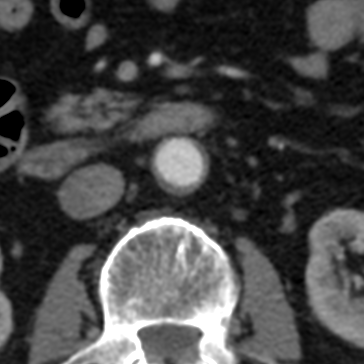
CT angiography of the abdomen, axial slice.
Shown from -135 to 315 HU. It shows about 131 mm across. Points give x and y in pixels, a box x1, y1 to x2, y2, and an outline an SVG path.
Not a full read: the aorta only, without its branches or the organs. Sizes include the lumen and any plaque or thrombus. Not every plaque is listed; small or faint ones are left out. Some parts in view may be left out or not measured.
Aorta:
Abdominal aorta outline M172 138L191 140L203 150L208 162L203 183L184 195L169 193L153 177V156Z: no aneurysm, dissection or stenosis, measuring 21 by 20 mm. Patent lumen: outline M173 138L189 140L203 159V174L194 177V184L175 186L167 182L155 166V154Z. Non-calcified wall material: outline M155 171L175 187L193 185L195 189L183 195L169 193L153 177Z, on the posterior side.
Conclusion:
No aneurysm, dissection or stenosis here. Non-calcified plaque or thrombus.